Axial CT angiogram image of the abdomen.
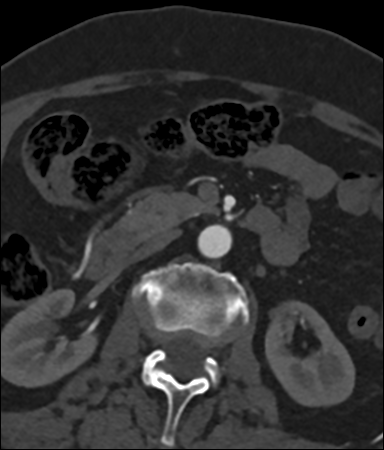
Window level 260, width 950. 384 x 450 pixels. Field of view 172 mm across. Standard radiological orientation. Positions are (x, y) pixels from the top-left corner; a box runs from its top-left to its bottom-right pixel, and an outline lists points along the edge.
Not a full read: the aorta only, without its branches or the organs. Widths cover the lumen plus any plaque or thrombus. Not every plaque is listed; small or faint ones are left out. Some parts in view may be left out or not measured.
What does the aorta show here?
Abdominal aorta (200, 227)-(230, 255): not aneurysmal, dissected or narrowed, 14 x 13 mm.